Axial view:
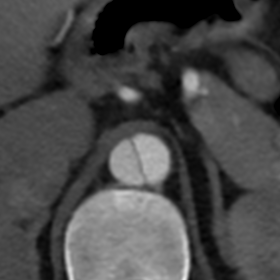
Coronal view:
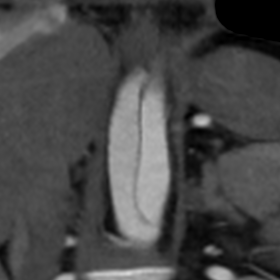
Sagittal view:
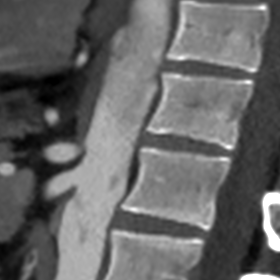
Enlarged CT angiogram views of one spot on the aorta in three planes.
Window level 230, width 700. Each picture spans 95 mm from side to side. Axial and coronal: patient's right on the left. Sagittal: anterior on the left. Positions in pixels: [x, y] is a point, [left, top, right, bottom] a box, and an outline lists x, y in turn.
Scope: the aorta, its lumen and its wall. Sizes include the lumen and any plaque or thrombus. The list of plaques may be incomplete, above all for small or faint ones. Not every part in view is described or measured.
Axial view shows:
Aorta [112, 134, 168, 185]: dissection, measuring 20 by 17 mm. True lumen: [156, 165], on the left side. False lumen: outline [124, 140, 129, 140, 136, 150, 146, 183, 128, 185, 114, 175, 112, 152], along the right wall, about 310 HU.
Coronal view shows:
Aorta from the diaphragm to the abdominal part [109, 78, 169, 239]: dissected, with a true and a false lumen, greatest width here about 19 mm. True lumen: [152, 180]. False lumen: [124, 149], about 310 HU.
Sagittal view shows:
Aorta from the diaphragm to the abdominal part outline [137, 0, 169, 0, 169, 5, 159, 64, 153, 75, 155, 91, 127, 161, 125, 189, 115, 203, 105, 233, 59, 242, 63, 211, 77, 191, 69, 186, 69, 178, 83, 161, 79, 152, 84, 148, 91, 128, 118, 34, 130, 20, 130, 13, 138, 11]: dissection, greatest width here about 17 mm. True lumen: [99, 169]; [148, 40]. False lumen: [70, 224]; [137, 109].
Conclusion:
Dissection of the aorta.